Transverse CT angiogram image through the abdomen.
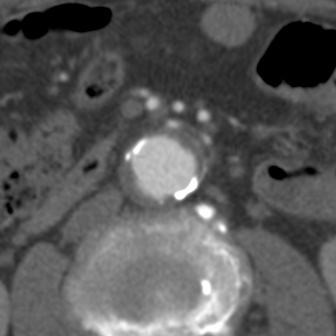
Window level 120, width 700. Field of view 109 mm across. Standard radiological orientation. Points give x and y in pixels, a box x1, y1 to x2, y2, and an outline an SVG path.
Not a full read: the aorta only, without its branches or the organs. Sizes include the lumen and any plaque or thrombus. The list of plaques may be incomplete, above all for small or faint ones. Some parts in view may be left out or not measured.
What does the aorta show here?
Abdominal aorta x1=121 y1=129 x2=203 y2=207: mildly dilated, 28 x 23 mm. Contrast-filled lumen: outline M161 135L173 139L194 160L186 184L171 194H165L157 184L142 188L133 169V161L146 140Z. Non-calcified plaque or thrombus: outline M128 164L132 165L141 190L151 196L152 204L136 200L125 190L121 173Z, along the right posterior wall; (x=167, y=199), on the posterior side; outline M163 129H180L199 144L203 152L202 170L195 168L191 150L162 134Z, along the left anterior wall. Wall calcification: (x=136, y=150), along the right anterior wall; (x=180, y=195), on the left posterior side.